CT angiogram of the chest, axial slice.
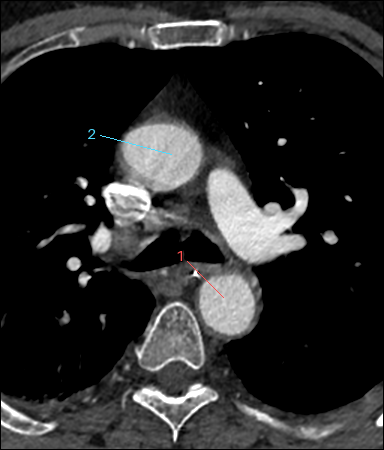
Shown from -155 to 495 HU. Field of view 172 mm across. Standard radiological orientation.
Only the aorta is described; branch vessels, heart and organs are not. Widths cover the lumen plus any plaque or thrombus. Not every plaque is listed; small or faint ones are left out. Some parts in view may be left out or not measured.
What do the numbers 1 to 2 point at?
1. Patent lumen of the descending thoracic aorta.
2. Patent lumen of the ascending aorta.
No aneurysm, dissection or stenosis here. Atherosclerosis, with non-calcified plaque or thrombus.